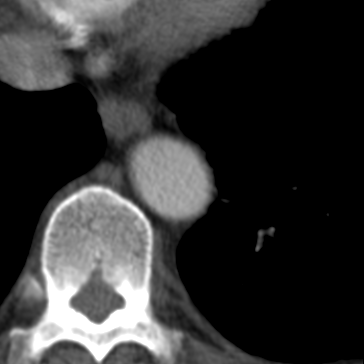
Transverse CT angiography image through the chest.
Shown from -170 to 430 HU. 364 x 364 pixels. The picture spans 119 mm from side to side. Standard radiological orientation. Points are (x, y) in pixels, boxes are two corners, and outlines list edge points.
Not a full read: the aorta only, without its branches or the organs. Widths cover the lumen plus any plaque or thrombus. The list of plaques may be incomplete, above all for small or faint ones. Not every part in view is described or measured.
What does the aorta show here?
Descending thoracic aorta: outline (137, 140) (172, 142) (195, 155) (205, 175) (205, 198) (197, 211) (188, 215) (160, 213) (137, 194) (127, 174) (127, 154)
- finding: not aneurysmal, dissected or narrowed
- size: short axis about 22 mm (oblique cut)
- contrast-filled lumen: near 200 HU
- non-calcified plaque or thrombus: (131, 163), along the right wall